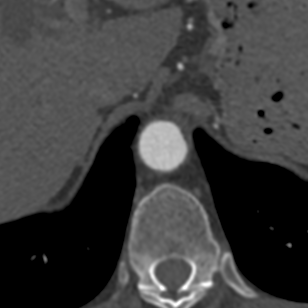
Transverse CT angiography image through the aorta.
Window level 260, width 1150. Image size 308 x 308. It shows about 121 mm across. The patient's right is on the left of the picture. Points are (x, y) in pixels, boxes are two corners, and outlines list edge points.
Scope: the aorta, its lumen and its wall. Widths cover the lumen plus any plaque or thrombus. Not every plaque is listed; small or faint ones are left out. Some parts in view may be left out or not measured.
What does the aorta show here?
Aorta outline (153, 121) (171, 121) (185, 140) (185, 157) (171, 170) (156, 170) (140, 156) (140, 135): no aneurysm, dissection or stenosis, about 20 mm across. Lumen: near 520 HU.